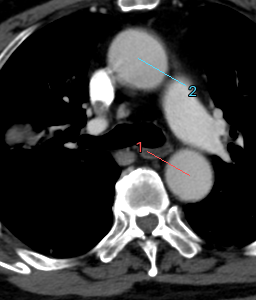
Transverse CT angiography image through the chest.
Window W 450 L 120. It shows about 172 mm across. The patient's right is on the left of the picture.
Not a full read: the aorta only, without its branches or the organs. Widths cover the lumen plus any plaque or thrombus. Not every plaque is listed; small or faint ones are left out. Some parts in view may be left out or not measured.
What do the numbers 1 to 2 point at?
1. Contrast-filled lumen of the descending thoracic aorta.
2. Contrast-filled lumen of the ascending aorta.
Borderline calibre of the ascending aorta. Atherosclerosis, with non-calcified plaque or thrombus.